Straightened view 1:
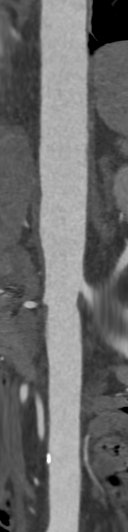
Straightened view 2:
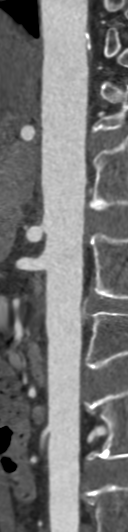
Straightened (curved planar) CT angiography reformats of the aorta in two planes at right angles.
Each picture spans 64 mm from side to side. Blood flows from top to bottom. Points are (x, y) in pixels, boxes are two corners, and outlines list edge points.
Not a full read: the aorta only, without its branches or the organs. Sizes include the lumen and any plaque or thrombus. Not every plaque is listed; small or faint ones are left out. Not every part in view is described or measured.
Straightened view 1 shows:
Aorta from the descending thoracic part to the abdominal part (39, 0)-(88, 531): single lumen, without aneurysm or stenosis, greatest width here about 24 mm. Calcified plaque: (48, 459).
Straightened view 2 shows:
Aorta from the descending thoracic part to the abdominal part (37, 0)-(91, 531): no aneurysm, dissection or stenosis, greatest width here about 23 mm. Calcified plaque: (87, 36).
Summary:
No aneurysm, dissection or stenosis here. Atherosclerosis, with calcified plaque.